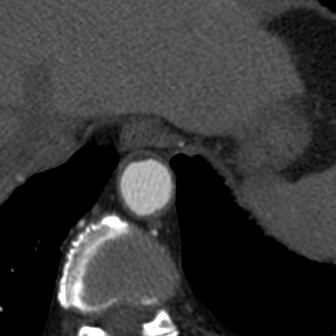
Transverse CT angiogram image through the aorta.
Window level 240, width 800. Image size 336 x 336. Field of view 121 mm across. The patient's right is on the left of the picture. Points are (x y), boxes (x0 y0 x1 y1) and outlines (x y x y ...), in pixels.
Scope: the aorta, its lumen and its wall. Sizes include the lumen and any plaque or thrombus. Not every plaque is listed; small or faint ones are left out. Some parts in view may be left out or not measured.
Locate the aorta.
(119 156 176 220).
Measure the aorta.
24 x 20 mm.
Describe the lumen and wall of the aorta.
Patent lumen: outline (148 159 155 161 153 167 160 163 170 174 170 196 153 213 138 214 125 203 121 177 131 163). Non-calcified plaque or thrombus: outline (172 194 176 199 170 211 161 218 148 220 146 216 163 208), along the left posterior wall, about 50 HU.
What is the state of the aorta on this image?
Not aneurysmal, dissected or narrowed.